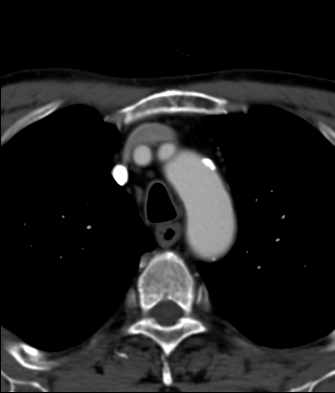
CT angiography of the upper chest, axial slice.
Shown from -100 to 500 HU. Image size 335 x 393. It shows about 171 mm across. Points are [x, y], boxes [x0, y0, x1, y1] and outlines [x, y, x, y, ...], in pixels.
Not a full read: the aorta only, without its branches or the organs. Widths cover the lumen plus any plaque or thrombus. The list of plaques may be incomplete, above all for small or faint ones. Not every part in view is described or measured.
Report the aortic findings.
Aortic arch outline [176, 144, 196, 147, 206, 155, 218, 168, 232, 196, 236, 214, 236, 239, 228, 255, 218, 262, 204, 264, 198, 261, 186, 249, 183, 241, 181, 203, 162, 179, 155, 160, 157, 152]: single lumen, without aneurysm or stenosis, cut lengthwise, about 27 mm wide.